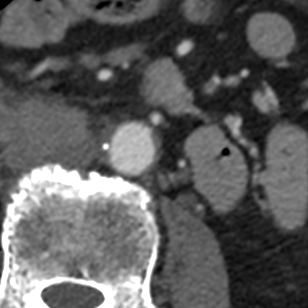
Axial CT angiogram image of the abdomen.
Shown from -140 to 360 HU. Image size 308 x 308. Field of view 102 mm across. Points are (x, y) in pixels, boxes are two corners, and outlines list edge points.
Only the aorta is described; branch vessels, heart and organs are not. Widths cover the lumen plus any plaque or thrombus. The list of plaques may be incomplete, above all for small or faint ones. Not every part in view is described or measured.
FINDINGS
Abdominal aorta outline (125, 125) (143, 127) (150, 138) (150, 160) (137, 171) (119, 169) (110, 154) (114, 136): no aneurysm, dissection or stenosis, measuring 16 by 14 mm. Contrast-filled lumen: about 220 HU.
Conclusion:
No aneurysm, dissection or stenosis here.